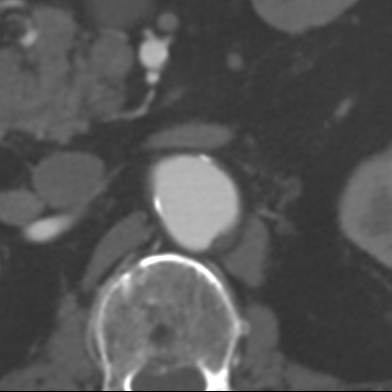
CT angiography of the abdomen, axial slice.
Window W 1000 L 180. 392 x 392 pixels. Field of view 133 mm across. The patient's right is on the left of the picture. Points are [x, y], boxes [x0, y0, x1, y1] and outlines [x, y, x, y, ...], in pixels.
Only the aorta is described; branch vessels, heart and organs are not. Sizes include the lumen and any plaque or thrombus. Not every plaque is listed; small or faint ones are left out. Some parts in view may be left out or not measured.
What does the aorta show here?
Abdominal aorta: [148, 155, 239, 251]
- finding: mild dilatation
- size: about 28 mm wide, cut at a slant
- lumen: about 380 HU
- non-calcified plaque or thrombus: outline [231, 226, 235, 227, 233, 235, 223, 245, 212, 249, 213, 240], on the left posterior side
- calcified plaque: [157, 204], along the right wall